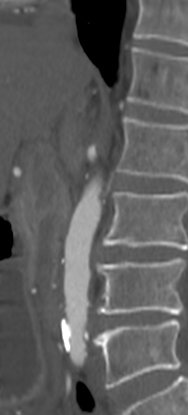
Sagittal CT angiography reformat of the abdominal aorta.
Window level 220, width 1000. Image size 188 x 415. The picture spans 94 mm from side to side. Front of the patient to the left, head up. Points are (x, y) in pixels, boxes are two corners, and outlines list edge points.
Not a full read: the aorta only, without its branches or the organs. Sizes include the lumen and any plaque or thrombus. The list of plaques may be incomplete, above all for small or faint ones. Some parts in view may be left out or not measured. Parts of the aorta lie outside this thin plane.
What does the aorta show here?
Abdominal aorta outline (91, 184) (98, 184) (100, 190) (97, 198) (102, 206) (92, 233) (88, 253) (90, 286) (86, 292) (88, 304) (84, 327) (86, 330) (84, 343) (87, 351) (81, 359) (73, 361) (63, 336) (61, 311) (65, 309) (63, 306) (65, 301) (63, 256) (75, 209): not aneurysmal, dissected or narrowed, up to about 12 mm wide on this picture. Calcified plaque: (64, 329); (86, 335).